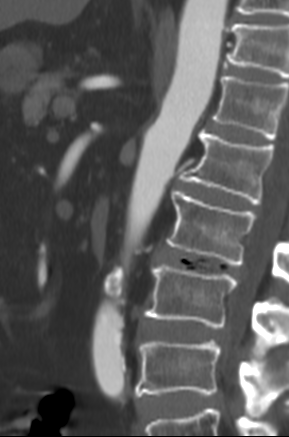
CT angiography of the abdomen, sagittal view.
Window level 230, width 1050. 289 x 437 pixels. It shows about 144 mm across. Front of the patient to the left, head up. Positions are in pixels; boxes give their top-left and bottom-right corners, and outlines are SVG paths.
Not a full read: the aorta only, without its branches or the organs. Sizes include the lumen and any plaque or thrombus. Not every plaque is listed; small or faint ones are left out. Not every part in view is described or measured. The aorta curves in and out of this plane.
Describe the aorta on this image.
Aorta from the descending thoracic part to the abdominal part outline M186 0H227L216 78L208 105L143 231L139 241L143 250L124 269L120 330L125 384L122 391L108 396L94 371L95 318L105 301V280L125 254L130 195L143 136L170 86Z: single lumen, without aneurysm or stenosis, greatest width here about 22 mm.